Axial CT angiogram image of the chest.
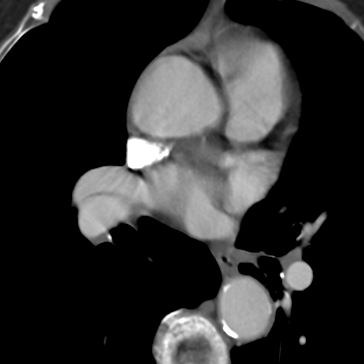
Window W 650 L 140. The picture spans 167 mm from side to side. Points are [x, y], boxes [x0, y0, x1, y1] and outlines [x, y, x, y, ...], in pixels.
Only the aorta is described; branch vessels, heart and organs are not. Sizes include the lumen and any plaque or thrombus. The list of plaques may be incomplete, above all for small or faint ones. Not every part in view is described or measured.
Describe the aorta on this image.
[{"segment": "proximal ascending aorta", "location": "outline [164, 51, 191, 51, 214, 75, 214, 83, 221, 94, 221, 116, 213, 125, 193, 134, 170, 134, 144, 125, 132, 112, 130, 100, 140, 74, 157, 54]", "finding": "wider than usual", "size": "42 x 39 mm"},
{"segment": "descending aorta", "location": "outline [240, 279, 251, 280, 265, 289, 274, 303, 275, 310, 274, 322, 268, 333, 256, 342, 246, 345, 230, 342, 212, 323, 210, 315, 212, 302, 222, 286, 228, 280]", "finding": "not aneurysmal, dissected or narrowed", "size": "diameter about 30 mm", "lumen": "outline [240, 279, 255, 282, 268, 298, 268, 317, 262, 320, 265, 324, 254, 335, 238, 336, 237, 330, 227, 322, 223, 322, 222, 295, 229, 287, 229, 282], about 250 HU", "non-calcified plaque or thrombus": "[217, 316], on the right posterior side, about 50 HU", "calcified plaque": "[225, 288], along the right anterior wall; [227, 329], on the right posterior side"}]